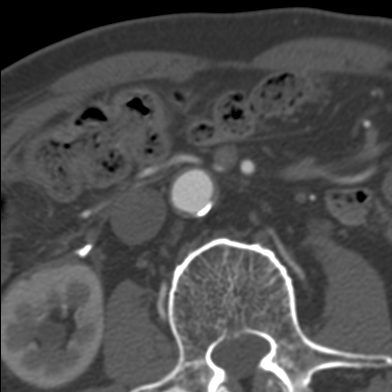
CT angiography of the abdomen, axial slice.
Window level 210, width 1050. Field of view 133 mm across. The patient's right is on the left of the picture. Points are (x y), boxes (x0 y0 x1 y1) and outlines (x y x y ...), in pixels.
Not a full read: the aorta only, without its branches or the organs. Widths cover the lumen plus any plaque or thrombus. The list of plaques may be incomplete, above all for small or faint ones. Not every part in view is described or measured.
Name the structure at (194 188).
Contrast-filled lumen of the abdominal aorta.
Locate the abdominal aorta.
Outline (188 166 206 170 218 188 214 207 197 218 178 214 166 196 170 178).
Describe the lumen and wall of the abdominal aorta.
Contrast-filled lumen: (194 188), about 400 HU. Calcified plaque: (204 211), on the left posterior side.
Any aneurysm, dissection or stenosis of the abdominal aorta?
Not aneurysmal, dissected or narrowed.
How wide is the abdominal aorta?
Measuring 18 by 18 mm.